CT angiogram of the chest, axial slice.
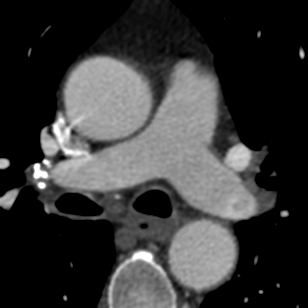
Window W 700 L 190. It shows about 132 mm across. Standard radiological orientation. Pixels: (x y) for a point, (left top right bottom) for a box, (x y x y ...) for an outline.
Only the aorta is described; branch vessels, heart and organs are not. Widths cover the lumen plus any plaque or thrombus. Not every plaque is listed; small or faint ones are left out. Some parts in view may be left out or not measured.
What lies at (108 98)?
Patent lumen of the ascending aorta.
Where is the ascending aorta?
(66 56 151 141).
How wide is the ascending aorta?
About 37 mm across.
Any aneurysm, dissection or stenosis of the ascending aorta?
Borderline in width, below aneurysm size; no dissection or stenosis.
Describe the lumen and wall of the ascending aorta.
Patent lumen: about 290 HU.
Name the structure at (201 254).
Patent lumen of the descending aorta.
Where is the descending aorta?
(169 222 234 288).
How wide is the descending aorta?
Diameter about 28 mm.
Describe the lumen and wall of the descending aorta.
Patent lumen: about 290 HU.
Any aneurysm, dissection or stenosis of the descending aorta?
Single lumen, without aneurysm or stenosis.